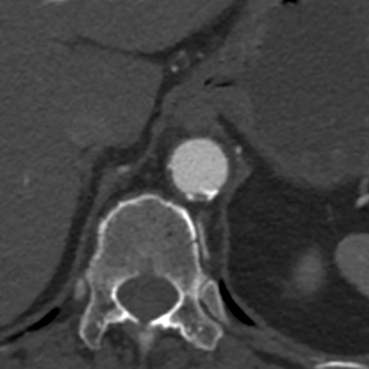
Transverse CT angiography image through the aorta.
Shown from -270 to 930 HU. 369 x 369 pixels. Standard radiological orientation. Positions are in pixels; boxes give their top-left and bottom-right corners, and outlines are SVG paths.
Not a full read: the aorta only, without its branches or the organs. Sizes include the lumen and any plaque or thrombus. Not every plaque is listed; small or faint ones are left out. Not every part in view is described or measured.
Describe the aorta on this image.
Aorta: x1=168 y1=139 x2=226 y2=198
- finding: single lumen, without aneurysm or stenosis
- wall calcification: (x=212, y=193), along the posterior wall